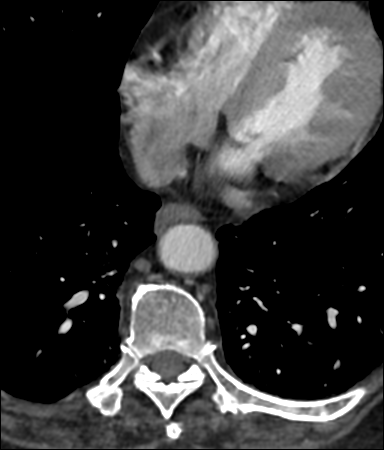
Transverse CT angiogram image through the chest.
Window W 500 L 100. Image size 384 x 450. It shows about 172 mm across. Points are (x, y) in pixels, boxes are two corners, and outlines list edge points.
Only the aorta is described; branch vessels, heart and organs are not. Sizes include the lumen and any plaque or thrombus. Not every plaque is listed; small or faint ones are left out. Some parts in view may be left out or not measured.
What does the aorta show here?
[{"segment": "descending thoracic aorta", "location": "outline (180, 225) (197, 227) (212, 243) (210, 260) (200, 269) (177, 269) (168, 266) (162, 258) (162, 240)", "finding": "no aneurysm, dissection or stenosis", "size": "short axis about 20 mm (oblique cut)", "patent lumen": "near 200 HU"}]